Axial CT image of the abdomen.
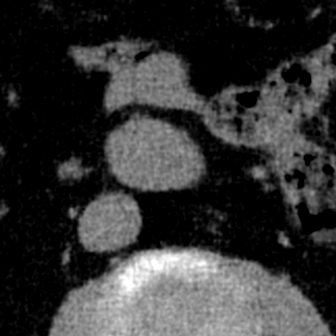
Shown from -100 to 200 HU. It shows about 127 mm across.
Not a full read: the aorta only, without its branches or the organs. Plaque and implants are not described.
In view: abdominal aorta.
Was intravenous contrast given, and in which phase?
This is an unenhanced scan. The aortic blood measures about 50 HU.
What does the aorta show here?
No significant aortic disease.